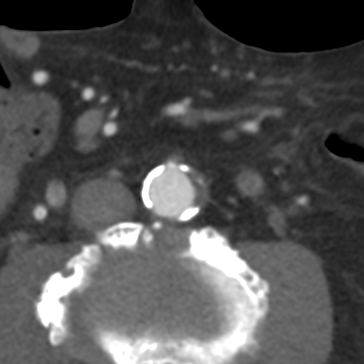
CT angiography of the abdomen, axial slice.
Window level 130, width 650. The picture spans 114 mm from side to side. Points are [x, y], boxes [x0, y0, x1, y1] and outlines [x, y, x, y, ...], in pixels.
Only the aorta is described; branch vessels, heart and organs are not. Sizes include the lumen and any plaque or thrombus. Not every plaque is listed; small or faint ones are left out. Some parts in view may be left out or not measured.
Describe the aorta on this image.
Abdominal aorta outline [166, 161, 186, 163, 203, 178, 203, 207, 188, 222, 164, 220, 142, 202, 144, 177]: no aneurysm, dissection or stenosis, 20 x 19 mm. Contrast-filled lumen: [172, 193]. Non-calcified wall material: outline [193, 169, 205, 185, 202, 205, 194, 204, 196, 189, 187, 176], along the left wall, near 50 HU. Wall calcification: [157, 171], on the right anterior side; [186, 215], on the left posterior side.